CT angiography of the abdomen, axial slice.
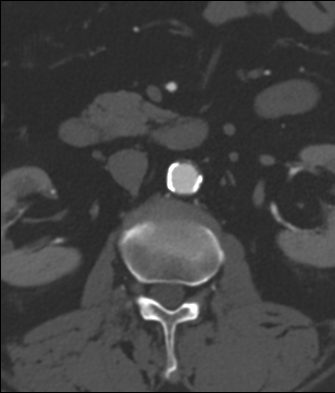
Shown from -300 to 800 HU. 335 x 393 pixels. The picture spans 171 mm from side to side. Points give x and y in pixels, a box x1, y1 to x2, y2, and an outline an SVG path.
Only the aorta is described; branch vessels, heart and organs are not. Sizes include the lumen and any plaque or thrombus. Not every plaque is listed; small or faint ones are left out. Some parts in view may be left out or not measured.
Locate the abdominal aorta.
x1=166 y1=159 x2=202 y2=193.
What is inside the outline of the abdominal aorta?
Patent lumen: outline M188 161L198 173L189 193H177L173 185L174 169Z. Calcified plaque: (x=169, y=185), along the right wall; (x=199, y=179), along the left posterior wall.
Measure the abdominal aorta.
20 x 18 mm.
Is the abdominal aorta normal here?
Single lumen, without aneurysm or stenosis.